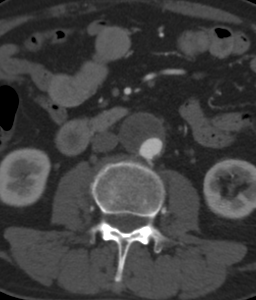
Transverse CT angiogram image through the abdomen.
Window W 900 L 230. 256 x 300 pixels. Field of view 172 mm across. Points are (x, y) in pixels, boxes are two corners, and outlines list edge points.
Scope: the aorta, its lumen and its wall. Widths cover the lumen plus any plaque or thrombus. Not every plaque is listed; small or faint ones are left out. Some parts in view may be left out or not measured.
FINDINGS
Abdominal aorta (120, 111)-(164, 158): dissection, diameter about 31 mm. True lumen: (150, 147), along the left posterior wall. False lumen: (139, 127), near 20 HU.
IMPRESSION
Dissection of the abdominal aorta.